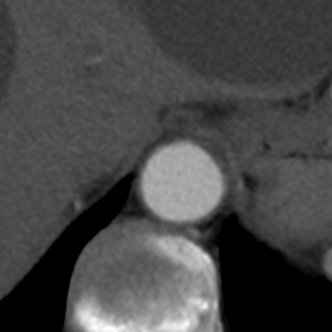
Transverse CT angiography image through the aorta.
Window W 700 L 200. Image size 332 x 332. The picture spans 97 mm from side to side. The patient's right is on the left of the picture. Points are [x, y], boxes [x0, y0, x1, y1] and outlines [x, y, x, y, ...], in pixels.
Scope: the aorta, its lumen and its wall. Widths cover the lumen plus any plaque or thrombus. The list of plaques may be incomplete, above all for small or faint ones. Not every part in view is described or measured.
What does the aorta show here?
Aorta outline [170, 145, 200, 148, 221, 176, 218, 202, 191, 220, 172, 220, 155, 213, 141, 187, 150, 158]: not aneurysmal, dissected or narrowed, measuring 23 by 22 mm. Contrast-filled lumen: near 310 HU.